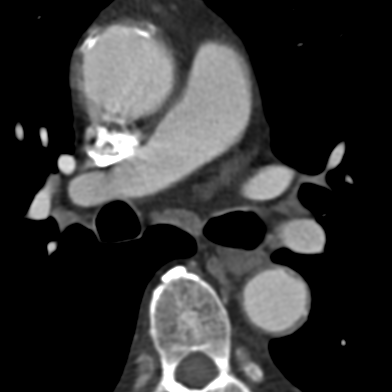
Axial CT angiogram image of the chest.
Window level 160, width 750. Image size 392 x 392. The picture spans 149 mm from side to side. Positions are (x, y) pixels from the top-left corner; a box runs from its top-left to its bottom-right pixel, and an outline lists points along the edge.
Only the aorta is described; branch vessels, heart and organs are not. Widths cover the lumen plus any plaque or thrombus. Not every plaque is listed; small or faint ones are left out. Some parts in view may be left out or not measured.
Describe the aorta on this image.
Ascending aorta (81, 23)-(172, 121): borderline calibre; not dissected or narrowed, about 36 mm across. Lumen: about 290 HU. Calcified plaque: (91, 43), along the right anterior wall.
Descending aorta (245, 267)-(306, 329): no aneurysm, dissection or stenosis, measuring 24 by 23 mm. Lumen: about 280 HU.